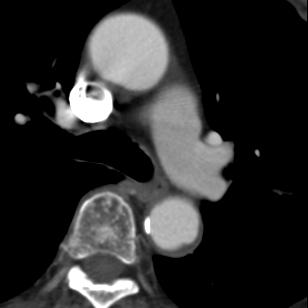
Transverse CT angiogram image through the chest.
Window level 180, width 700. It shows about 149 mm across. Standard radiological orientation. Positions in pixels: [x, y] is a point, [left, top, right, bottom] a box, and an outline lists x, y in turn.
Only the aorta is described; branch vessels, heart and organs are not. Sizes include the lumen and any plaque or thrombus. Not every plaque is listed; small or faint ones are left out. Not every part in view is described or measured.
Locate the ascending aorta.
Outline [115, 14, 137, 14, 154, 22, 167, 44, 168, 62, 163, 75, 155, 84, 139, 94, 126, 94, 107, 88, 90, 62, 91, 34, 102, 20].
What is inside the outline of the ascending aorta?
Contrast-filled lumen: near 340 HU.
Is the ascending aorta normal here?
Borderline calibre; not dissected or narrowed.
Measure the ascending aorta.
Diameter about 39 mm.
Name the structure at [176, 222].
Contrast-filled lumen of the descending thoracic aorta.
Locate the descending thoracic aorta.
Outline [166, 196, 183, 197, 200, 216, 200, 238, 188, 251, 179, 255, 168, 255, 158, 251, 147, 238, 144, 230, 144, 218, 148, 209, 161, 197].
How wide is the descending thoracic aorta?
About 28 mm across.
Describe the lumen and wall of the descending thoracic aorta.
Contrast-filled lumen: [176, 222]. Non-calcified wall material: [184, 249], on the posterior side, near 40 HU. Calcified plaque: [147, 223], on the right side.
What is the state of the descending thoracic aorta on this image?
Not aneurysmal, dissected or narrowed.